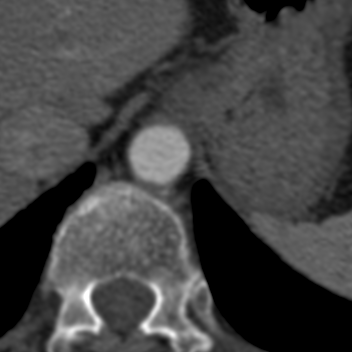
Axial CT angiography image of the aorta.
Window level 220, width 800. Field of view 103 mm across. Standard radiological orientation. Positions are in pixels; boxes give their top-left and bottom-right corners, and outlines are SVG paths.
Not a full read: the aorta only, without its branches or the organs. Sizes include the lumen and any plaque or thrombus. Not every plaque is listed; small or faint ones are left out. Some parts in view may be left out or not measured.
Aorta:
Aorta outline M150 126H174L188 143V161L169 182L143 180L131 166L129 149L136 135Z: single lumen, without aneurysm or stenosis, about 17 mm across.
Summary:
No aneurysm, dissection or stenosis here.